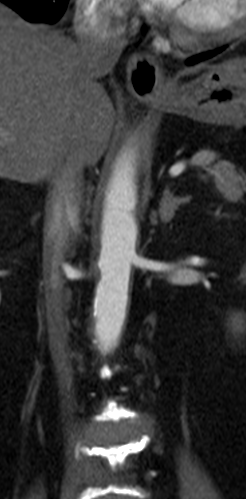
Coronal CT angiogram reformat of the abdominal aorta.
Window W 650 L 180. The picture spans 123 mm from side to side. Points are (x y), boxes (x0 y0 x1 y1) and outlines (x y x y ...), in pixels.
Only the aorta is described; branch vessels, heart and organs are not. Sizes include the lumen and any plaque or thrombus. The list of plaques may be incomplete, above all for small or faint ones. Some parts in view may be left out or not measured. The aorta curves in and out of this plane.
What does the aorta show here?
Abdominal aorta: (93 152 140 349)
- finding: no aneurysm, dissection or stenosis
- size: cut off-center by this plane